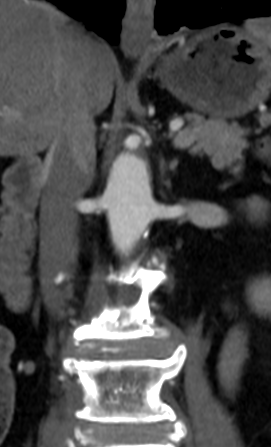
Coronal CT angiogram reformat of the abdominal aorta.
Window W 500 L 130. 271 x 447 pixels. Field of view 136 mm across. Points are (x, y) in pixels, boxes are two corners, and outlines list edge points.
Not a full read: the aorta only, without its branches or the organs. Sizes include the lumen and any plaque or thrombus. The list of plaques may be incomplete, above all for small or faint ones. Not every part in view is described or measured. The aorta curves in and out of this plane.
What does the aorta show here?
Abdominal aorta: outline (126, 151) (142, 151) (147, 153) (151, 161) (149, 182) (152, 187) (149, 189) (149, 194) (152, 203) (152, 217) (147, 223) (151, 227) (143, 248) (138, 254) (132, 256) (121, 256) (114, 247) (116, 243) (113, 239) (109, 210) (105, 207) (104, 197) (113, 165)
- finding: not aneurysmal, dissected or narrowed
- size: greatest width here about 22 mm
- non-calcified wall material: outline (139, 238) (145, 243) (138, 254) (121, 256) (118, 251) (126, 253); outline (128, 151) (142, 151) (147, 154) (151, 161) (150, 177) (147, 175) (145, 163) (134, 155) (127, 154)
- wall calcification: (145, 234)